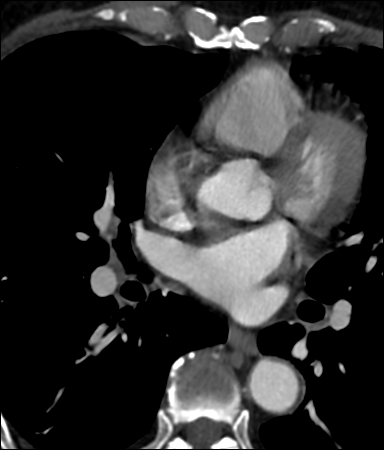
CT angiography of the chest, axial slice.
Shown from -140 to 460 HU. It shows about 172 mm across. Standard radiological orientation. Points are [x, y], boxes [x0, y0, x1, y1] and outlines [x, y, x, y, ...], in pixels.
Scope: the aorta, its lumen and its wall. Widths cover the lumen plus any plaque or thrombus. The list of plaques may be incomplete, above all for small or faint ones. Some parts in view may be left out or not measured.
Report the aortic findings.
Descending thoracic aorta [251, 362, 302, 410]: no aneurysm, dissection or stenosis, diameter about 22 mm.